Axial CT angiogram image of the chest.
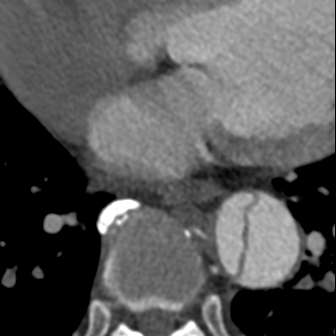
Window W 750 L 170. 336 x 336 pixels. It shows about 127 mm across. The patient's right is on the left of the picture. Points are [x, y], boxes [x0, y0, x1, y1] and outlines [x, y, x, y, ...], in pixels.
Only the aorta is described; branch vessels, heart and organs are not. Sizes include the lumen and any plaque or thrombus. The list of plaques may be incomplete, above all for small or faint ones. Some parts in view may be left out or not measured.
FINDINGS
Descending thoracic aorta [217, 194, 298, 285]: dissected, with a true and a false lumen, measuring 36 by 31 mm. True lumen: outline [236, 194, 251, 194, 252, 202, 243, 207, 243, 250, 239, 253, 238, 269, 233, 274, 226, 269, 219, 255, 217, 221, 223, 205], on the right side. False lumen: outline [260, 196, 273, 198, 289, 214, 298, 237, 298, 253, 287, 273, 275, 283, 248, 285, 240, 279, 249, 255, 247, 213], on the left side, near 300 HU.
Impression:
Dissection of the descending thoracic aorta.